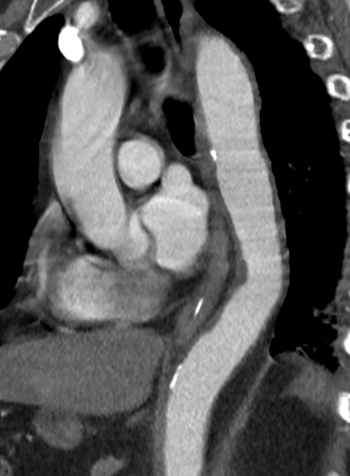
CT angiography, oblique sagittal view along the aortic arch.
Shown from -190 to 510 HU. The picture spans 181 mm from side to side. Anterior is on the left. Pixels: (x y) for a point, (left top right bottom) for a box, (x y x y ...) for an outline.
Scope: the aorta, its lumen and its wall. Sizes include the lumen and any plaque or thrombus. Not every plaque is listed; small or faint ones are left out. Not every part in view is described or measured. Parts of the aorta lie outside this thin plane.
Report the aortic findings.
Ascending aorta (53 51 123 189): no aneurysm, dissection or stenosis, greatest width here about 30 mm.
Aorta from the descending thoracic part to the diaphragm outline (202 38 223 40 257 85 257 132 283 219 287 273 268 329 257 332 211 401 199 473 167 475 172 377 188 347 221 318 239 273 235 226 214 184 207 127 201 126 196 72): single lumen, without aneurysm or stenosis, greatest width here about 29 mm. Non-calcified plaque or thrombus: outline (235 236 240 241 248 277 244 284 240 285 238 290 233 293 231 289 236 285 239 273 237 264 239 260 235 254 237 248 234 246); outline (248 72 252 73 257 85 256 97 252 93); outline (269 175 274 182 286 251 285 266 283 267 279 254 278 231 274 220). Wall calcification: (173 382); (213 153).